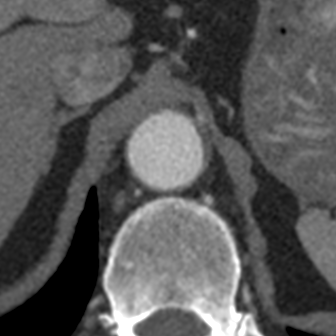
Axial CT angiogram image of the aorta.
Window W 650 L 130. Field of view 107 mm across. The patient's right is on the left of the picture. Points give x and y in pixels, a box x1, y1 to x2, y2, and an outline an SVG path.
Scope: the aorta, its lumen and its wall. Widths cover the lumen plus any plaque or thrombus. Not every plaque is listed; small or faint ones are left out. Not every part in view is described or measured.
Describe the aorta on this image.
Aorta outline M160 111L196 119L210 133V154L201 169L188 184L176 188H154L146 184L128 160V141L133 132L144 119Z: single lumen, without aneurysm or stenosis, diameter about 26 mm. Patent lumen: about 260 HU. Non-calcified plaque or thrombus: outline M197 123L210 133L208 155L202 149Z, on the left side, near 30 HU.